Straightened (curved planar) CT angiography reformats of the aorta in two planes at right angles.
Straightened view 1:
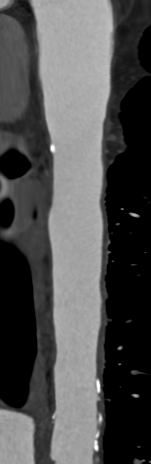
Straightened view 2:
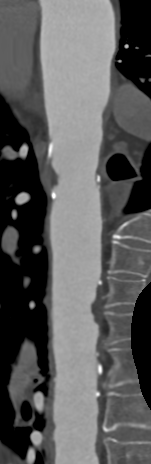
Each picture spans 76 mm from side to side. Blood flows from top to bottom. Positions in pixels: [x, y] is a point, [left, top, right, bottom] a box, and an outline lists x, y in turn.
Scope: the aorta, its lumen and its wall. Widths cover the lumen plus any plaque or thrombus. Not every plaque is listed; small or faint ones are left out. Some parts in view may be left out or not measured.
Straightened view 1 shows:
Aorta from the ascending part to the descending thoracic part [29, 0, 115, 463]: borderline calibre in the ascending part; not dissected or narrowed, up to about 38 mm wide on this picture. Calcified plaque: [52, 148]; [96, 447]; [98, 385].
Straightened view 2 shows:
Aorta from the ascending part to the descending thoracic part [37, 0, 116, 463]: borderline in width in the ascending part, below aneurysm size; no dissection or stenosis, up to about 38 mm wide on this picture. Non-calcified wall material: [95, 310]. Calcified plaque: [50, 149]; [53, 195]; [100, 369].
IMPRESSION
Borderline calibre of the ascending aorta. Atherosclerosis, with calcified plaque and non-calcified plaque or thrombus.